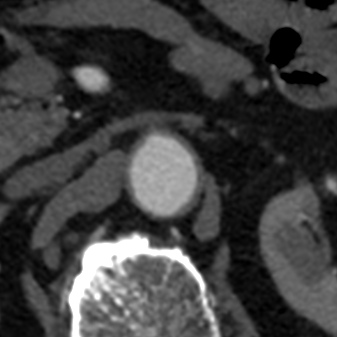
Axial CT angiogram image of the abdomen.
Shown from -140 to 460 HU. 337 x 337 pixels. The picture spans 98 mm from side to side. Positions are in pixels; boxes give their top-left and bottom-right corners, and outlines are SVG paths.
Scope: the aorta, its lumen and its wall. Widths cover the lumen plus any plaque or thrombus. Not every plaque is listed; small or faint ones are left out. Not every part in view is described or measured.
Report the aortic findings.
Abdominal aorta x1=134 y1=139 x2=195 y2=211: not aneurysmal, dissected or narrowed, measuring 21 by 18 mm.